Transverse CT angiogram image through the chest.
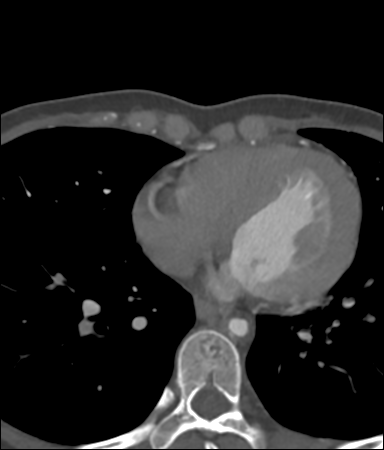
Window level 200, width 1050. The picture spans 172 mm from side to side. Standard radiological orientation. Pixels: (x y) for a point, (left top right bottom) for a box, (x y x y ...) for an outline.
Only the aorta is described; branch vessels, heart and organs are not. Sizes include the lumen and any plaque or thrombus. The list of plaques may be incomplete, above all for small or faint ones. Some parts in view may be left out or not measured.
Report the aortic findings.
Descending thoracic aorta outline (232 320 244 320 246 331 234 333 230 329): single lumen, without aneurysm or stenosis, about 6 mm wide, cut at a slant.